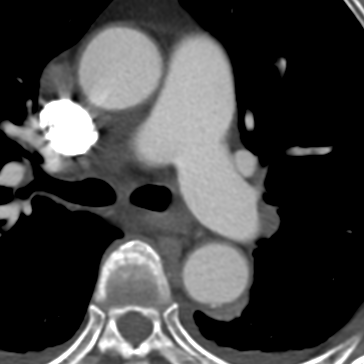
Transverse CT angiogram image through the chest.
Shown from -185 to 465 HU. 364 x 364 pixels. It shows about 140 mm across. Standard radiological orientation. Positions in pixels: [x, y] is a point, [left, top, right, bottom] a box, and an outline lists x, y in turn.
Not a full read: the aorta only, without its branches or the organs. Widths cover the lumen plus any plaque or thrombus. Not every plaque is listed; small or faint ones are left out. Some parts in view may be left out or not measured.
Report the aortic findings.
Ascending aorta: outline [106, 28, 131, 28, 143, 33, 155, 45, 161, 58, 162, 74, 154, 91, 141, 102, 124, 109, 99, 109, 87, 100, 78, 83, 80, 59, 87, 45]
- finding: no aneurysm, dissection or stenosis
- size: 34 x 31 mm
- contrast-filled lumen: about 260 HU
Descending aorta: outline [209, 242, 228, 244, 244, 258, 248, 267, 248, 279, 243, 291, 221, 308, 206, 308, 197, 304, 183, 282, 183, 267, 188, 256]
- finding: single lumen, without aneurysm or stenosis
- size: 26 x 25 mm